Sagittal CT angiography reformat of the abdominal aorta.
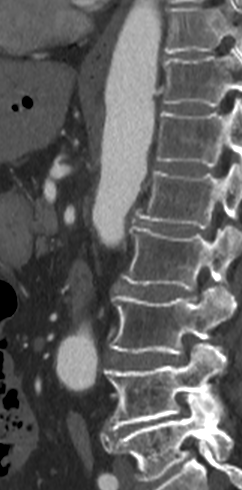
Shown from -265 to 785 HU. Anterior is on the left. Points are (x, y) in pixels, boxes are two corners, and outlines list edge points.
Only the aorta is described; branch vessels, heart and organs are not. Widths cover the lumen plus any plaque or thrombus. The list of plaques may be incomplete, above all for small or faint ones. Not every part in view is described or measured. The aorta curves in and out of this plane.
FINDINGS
Aorta from the descending thoracic part to the abdominal part outline (135, 0) (168, 0) (166, 27) (160, 65) (155, 67) (155, 93) (151, 94) (154, 137) (148, 170) (124, 239) (119, 247) (109, 248) (102, 247) (90, 227) (90, 212) (99, 188) (95, 181) (101, 165) (98, 154) (107, 115) (111, 54): not aneurysmal, dissected or narrowed. Non-calcified plaque or thrombus: (127, 220); (160, 6).
Abdominal aorta (53, 319)-(100, 390): no aneurysm, dissection or stenosis. Patent lumen: outline (81, 332) (89, 336) (94, 347) (94, 380) (86, 388) (71, 388) (63, 382) (59, 375) (57, 357) (65, 339) (77, 336). Non-calcified plaque or thrombus: (56, 374).
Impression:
No aneurysm, dissection or stenosis here. Atherosclerosis, with non-calcified plaque or thrombus.